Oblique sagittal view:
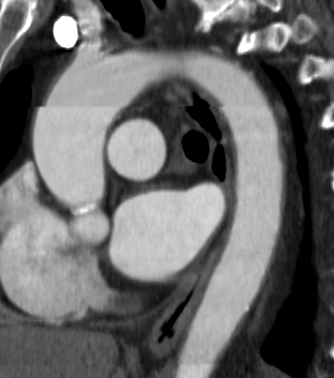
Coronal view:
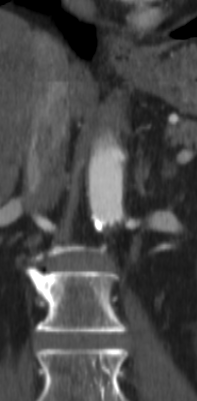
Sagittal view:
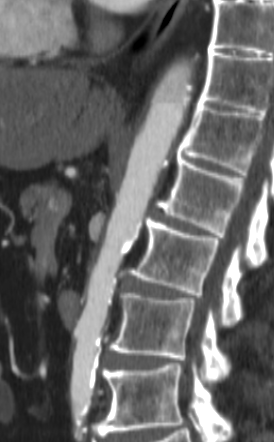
CT of the aorta, lengthwise reformats of the chest and abdomen.
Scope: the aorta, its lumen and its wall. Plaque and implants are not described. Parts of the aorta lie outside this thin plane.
Conclusion:
This is an arterial-phase CT angiogram. The aortic blood measures about 410 HU. No aneurysm or dissection; normal aorta or age-related change in a patient over 70.